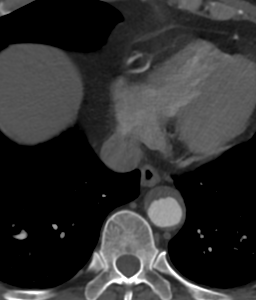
CT angiogram of the chest, axial slice.
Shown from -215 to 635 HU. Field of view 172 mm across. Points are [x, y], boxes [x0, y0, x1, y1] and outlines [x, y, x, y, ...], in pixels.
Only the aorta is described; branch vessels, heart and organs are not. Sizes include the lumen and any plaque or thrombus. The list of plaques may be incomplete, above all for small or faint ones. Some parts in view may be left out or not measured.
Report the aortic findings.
[{"segment": "descending aorta", "location": "[144, 188, 184, 230]", "finding": "non-enhancing wall thickening beside the lumen", "size": "measuring 32 by 26 mm", "contrast-filled lumen": "outline [168, 197, 173, 198, 179, 205, 181, 209, 180, 219, 173, 225, 156, 225, 149, 217, 148, 209, 153, 201], 55% of the cross-section", "wall thickening": "[155, 194], on the anterior side, near 40 HU"}]